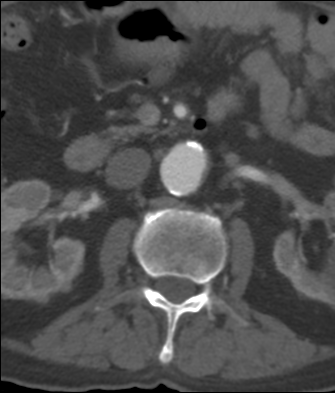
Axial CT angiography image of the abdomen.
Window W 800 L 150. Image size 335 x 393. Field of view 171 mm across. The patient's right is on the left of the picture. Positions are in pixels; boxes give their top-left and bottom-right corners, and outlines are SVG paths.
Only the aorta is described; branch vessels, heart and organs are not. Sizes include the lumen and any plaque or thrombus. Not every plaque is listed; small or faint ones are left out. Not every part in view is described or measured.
Aorta:
Abdominal aorta outline M185 143L197 144L202 149L205 168L199 173L197 185L193 189L180 197H174L165 190L161 165L177 145Z: not aneurysmal, dissected or narrowed, about 21 mm wide, cut at a slant. Wall calcification: (x=173, y=192), along the posterior wall; (x=193, y=144), along the left anterior wall.
Summary:
No aneurysm, dissection or stenosis here. Calcified plaque.